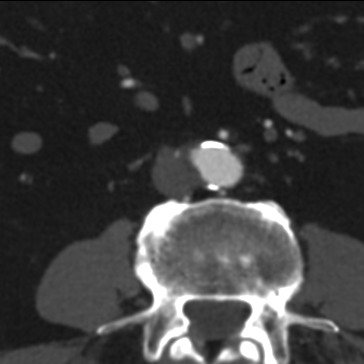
Axial CT angiogram image of the abdomen.
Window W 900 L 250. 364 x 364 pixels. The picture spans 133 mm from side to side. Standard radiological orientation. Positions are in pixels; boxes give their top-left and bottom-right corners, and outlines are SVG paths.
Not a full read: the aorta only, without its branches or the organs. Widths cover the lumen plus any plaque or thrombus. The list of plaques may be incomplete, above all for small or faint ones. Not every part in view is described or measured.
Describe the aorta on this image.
Abdominal aorta outline M197 136L216 138L238 155L241 175L232 184L225 188H206L193 183L185 175L176 160V151Z: single lumen, without aneurysm or stenosis, about 18 mm wide, cut at a slant. Contrast-filled lumen: outline M198 148L203 151L228 150L238 159L241 175L228 186L208 183L191 158V151Z, on the left posterior side. Non-calcified wall material: outline M197 136L201 140L190 151V159L204 180L202 185L191 181L180 164L182 147Z, on the right side, about 30 HU. Wall calcification: (x=208, y=144), on the anterior side; (x=213, y=187), on the posterior side.